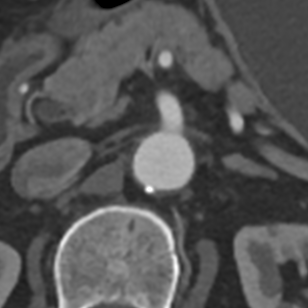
CT angiogram of the abdomen, axial slice.
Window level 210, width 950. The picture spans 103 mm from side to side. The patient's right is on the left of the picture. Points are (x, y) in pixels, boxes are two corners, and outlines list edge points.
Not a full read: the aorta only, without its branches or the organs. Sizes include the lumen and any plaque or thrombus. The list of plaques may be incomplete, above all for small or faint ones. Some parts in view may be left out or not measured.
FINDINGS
Abdominal aorta (135, 128)-(192, 189): not aneurysmal, dissected or narrowed, about 20 mm across. Lumen: near 370 HU. Wall calcification: (149, 189), on the right posterior side.
Impression:
No aneurysm, dissection or stenosis here. Atherosclerosis, with aortic wall calcification.